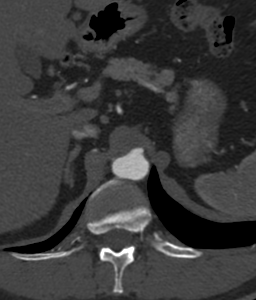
Transverse CT angiography image through the aorta.
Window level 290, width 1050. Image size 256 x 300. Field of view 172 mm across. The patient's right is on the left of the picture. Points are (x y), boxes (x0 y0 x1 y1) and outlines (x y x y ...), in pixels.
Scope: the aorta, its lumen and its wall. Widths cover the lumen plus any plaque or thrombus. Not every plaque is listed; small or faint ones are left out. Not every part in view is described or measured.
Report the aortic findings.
Aorta outline (133 152 137 152 147 163 145 173 138 178 120 176 114 171 114 162): single lumen, without aneurysm or stenosis, about 17 mm wide, cut at a slant.